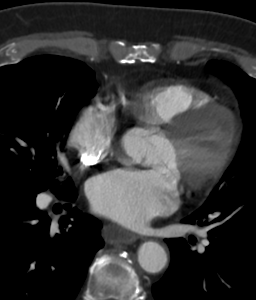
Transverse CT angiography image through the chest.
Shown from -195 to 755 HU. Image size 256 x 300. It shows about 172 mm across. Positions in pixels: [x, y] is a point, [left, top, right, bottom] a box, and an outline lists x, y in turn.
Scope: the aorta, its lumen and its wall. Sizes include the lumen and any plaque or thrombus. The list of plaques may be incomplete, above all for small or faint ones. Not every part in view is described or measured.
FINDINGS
Descending thoracic aorta [139, 241, 167, 271]: no aneurysm, dissection or stenosis, about 21 mm across. Contrast-filled lumen: near 420 HU. Non-calcified wall material: outline [157, 241, 162, 241, 164, 243, 167, 250, 166, 254, 163, 248, 156, 242], along the left anterior wall, near 80 HU.
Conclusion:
No aneurysm, dissection or stenosis here. Atherosclerosis, with non-calcified plaque or thrombus.